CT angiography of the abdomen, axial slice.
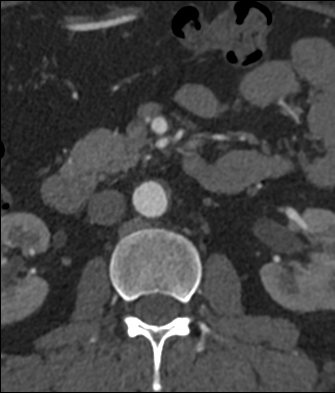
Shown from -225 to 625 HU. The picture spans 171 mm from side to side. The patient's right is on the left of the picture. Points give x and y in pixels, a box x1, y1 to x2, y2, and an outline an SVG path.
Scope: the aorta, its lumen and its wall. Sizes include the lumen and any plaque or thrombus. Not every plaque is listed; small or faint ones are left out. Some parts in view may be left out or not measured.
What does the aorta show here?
Abdominal aorta x1=134 y1=179 x2=171 y2=216: no aneurysm, dissection or stenosis, 21 x 18 mm. Contrast-filled lumen: about 350 HU. Non-calcified wall material: outline M157 179L164 181L171 189L170 200L166 198L164 189L156 182Z, along the left anterior wall.